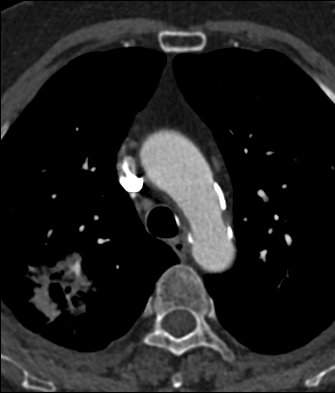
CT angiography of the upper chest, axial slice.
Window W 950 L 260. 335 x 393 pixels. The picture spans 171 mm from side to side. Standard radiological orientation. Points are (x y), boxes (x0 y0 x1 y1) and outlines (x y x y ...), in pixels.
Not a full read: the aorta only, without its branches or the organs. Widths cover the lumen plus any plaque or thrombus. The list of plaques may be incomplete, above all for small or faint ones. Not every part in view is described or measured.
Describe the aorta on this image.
Aortic arch outline (166 130 177 131 192 141 203 152 222 185 233 238 231 261 222 270 203 270 193 261 186 237 185 215 147 177 143 165 140 163 138 155 140 142 151 132): not aneurysmal, dissected or narrowed, cut lengthwise, about 29 mm wide. Non-calcified plaque or thrombus: (226 216), about 60 HU. Calcified plaque: (190 239); (218 190); (230 232).